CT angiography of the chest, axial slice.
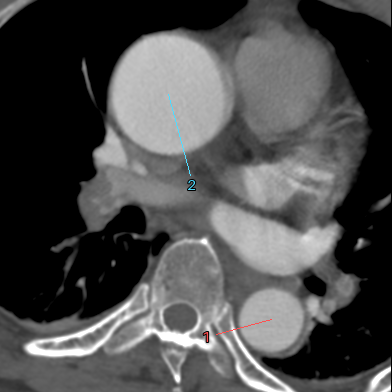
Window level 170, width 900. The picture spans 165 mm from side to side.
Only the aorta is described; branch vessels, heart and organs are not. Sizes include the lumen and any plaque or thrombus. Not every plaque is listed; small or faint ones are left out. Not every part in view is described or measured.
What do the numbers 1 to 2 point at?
1. Lumen of the descending thoracic aorta.
2. Lumen of the ascending aorta.
Aneurysm of the ascending aorta.